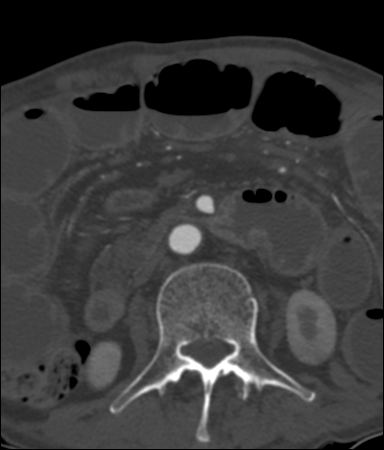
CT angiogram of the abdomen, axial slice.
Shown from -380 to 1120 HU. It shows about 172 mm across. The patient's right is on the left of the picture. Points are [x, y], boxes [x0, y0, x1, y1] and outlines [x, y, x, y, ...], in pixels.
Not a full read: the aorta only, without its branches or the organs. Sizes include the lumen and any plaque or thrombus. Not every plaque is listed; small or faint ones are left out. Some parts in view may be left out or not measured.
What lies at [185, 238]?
Lumen of the abdominal aorta.
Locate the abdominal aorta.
[168, 224, 200, 252].
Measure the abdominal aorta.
Measuring 15 by 13 mm.
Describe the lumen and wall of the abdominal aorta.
Lumen: about 660 HU.
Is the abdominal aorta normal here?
No aneurysm, dissection or stenosis.